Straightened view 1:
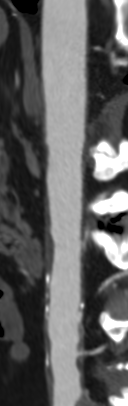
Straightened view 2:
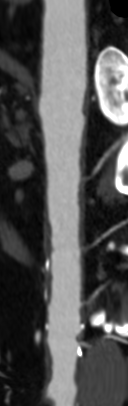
CT angiography: the aorta straightened along its center line, two perpendicular views.
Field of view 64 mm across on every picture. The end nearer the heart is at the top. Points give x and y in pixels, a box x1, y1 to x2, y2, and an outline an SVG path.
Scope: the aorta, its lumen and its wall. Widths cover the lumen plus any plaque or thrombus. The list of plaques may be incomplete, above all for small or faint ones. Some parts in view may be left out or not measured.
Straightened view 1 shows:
Aorta from the descending thoracic part to the abdominal part x1=41 y1=0 x2=87 y2=405: not aneurysmal, dissected or narrowed, greatest width here about 22 mm. Non-calcified wall material: outline M47 232L50 233L53 244L51 264L47 261Z; (x=49, y=379); (x=80, y=362).
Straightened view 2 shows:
Aorta from the descending thoracic part to the abdominal part x1=38 y1=0 x2=87 y2=405: no aneurysm, dissection or stenosis, up to about 24 mm wide on this picture. Non-calcified wall material: (x=47, y=373); (x=48, y=249). Wall calcification: (x=47, y=264); (x=79, y=352); (x=82, y=326).
IMPRESSION
No aneurysm, dissection or stenosis here. Atherosclerosis, with calcified plaque and non-calcified plaque or thrombus.